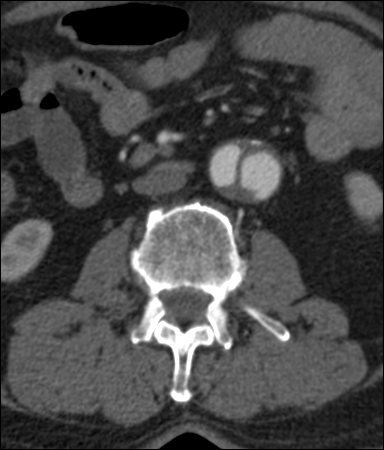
CT angiography of the abdomen, axial slice.
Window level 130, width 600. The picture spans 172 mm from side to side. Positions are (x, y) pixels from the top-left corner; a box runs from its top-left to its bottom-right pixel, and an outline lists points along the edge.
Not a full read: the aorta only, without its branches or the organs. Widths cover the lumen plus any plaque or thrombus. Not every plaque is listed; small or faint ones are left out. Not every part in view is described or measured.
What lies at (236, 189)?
Non-calcified wall material in the abdominal aorta.
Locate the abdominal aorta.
(212, 140)-(278, 201).
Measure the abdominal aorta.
Measuring 30 by 27 mm.
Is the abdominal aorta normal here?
Dissection.
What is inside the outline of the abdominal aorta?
True lumen: (224, 166), on the right side. False lumen: outline (258, 153) (269, 155) (278, 165) (278, 182) (264, 197) (257, 197) (255, 189) (242, 185) (243, 161), on the left side, near 230 HU. Non-calcified wall material: outline (237, 140) (254, 141) (266, 149) (266, 152) (247, 156) (240, 167) (240, 184) (255, 191) (255, 200) (237, 200) (228, 197) (219, 189) (219, 186) (227, 186) (234, 182) (240, 153) (235, 144), near 40 HU.